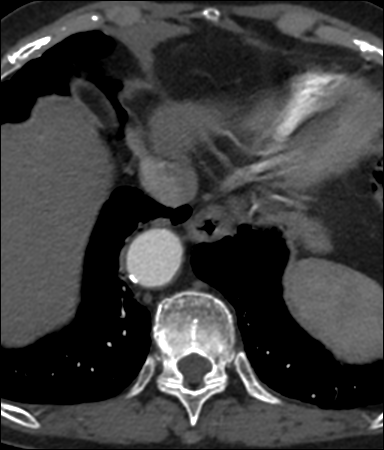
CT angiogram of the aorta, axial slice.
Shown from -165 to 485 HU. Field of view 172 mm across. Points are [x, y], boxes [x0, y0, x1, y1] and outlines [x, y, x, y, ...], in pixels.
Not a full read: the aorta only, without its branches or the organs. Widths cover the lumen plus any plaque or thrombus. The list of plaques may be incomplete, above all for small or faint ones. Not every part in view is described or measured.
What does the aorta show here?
Aorta: outline [153, 228, 169, 230, 179, 239, 182, 248, 182, 272, 167, 284, 142, 285, 128, 277, 126, 255, 132, 242, 140, 234]
- finding: no aneurysm, dissection or stenosis
- size: 28 x 25 mm
- patent lumen: about 290 HU
- wall calcification: [132, 278], on the right posterior side